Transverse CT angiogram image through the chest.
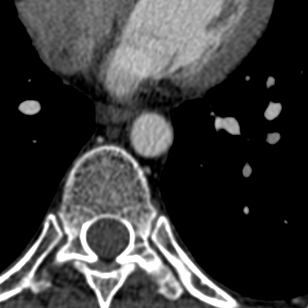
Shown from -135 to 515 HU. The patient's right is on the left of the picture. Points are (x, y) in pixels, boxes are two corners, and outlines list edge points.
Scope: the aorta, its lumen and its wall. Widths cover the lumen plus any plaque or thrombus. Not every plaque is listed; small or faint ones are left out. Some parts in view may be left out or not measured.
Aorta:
Descending thoracic aorta outline (142, 114) (156, 114) (170, 128) (170, 142) (166, 148) (148, 158) (137, 154) (132, 144) (132, 128): single lumen, without aneurysm or stenosis. Patent lumen: about 280 HU.
Conclusion:
No aneurysm, dissection or stenosis here.